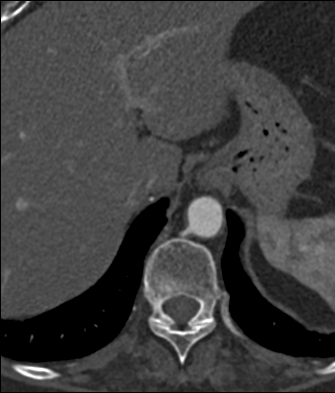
CT angiography of the aorta, axial slice.
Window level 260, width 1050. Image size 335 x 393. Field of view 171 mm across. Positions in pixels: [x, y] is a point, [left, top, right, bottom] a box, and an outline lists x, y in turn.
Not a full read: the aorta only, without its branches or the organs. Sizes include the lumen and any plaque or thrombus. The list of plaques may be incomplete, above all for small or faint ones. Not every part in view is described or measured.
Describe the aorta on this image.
[{"segment": "aorta", "location": "[183, 194, 226, 237]", "finding": "not aneurysmal, dissected or narrowed", "size": "measuring 22 by 22 mm", "patent lumen": "outline [202, 197, 216, 200, 222, 211, 222, 221, 218, 231, 211, 236, 200, 236, 186, 229, 189, 225, 187, 213, 190, 204, 195, 199], about 400 HU"}]